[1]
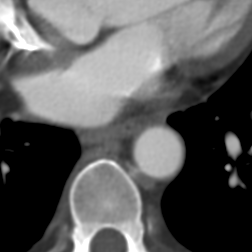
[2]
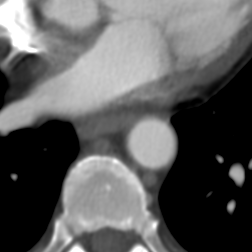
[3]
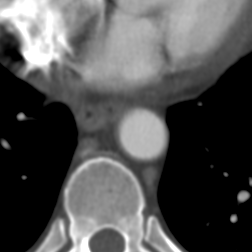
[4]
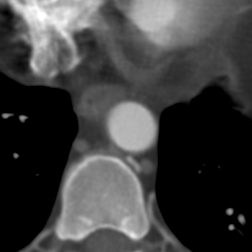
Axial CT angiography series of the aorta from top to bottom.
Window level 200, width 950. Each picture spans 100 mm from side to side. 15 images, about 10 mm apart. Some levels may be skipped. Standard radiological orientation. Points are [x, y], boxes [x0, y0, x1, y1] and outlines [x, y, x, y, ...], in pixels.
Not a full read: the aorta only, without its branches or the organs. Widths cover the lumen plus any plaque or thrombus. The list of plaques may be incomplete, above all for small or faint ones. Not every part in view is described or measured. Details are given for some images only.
Image 1. Descending thoracic aorta [134, 126, 181, 177]: single lumen, without aneurysm or stenosis, measuring 21 by 19 mm.
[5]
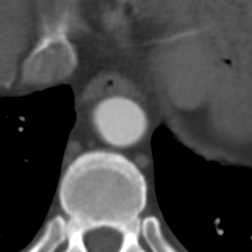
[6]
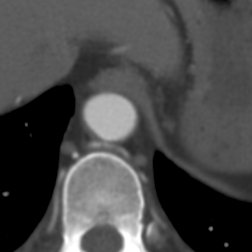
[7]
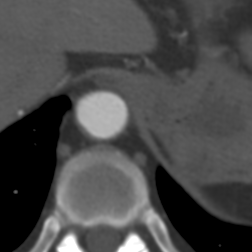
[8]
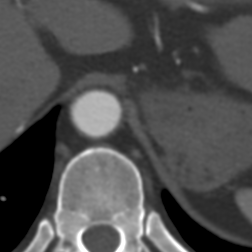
Image 7. Descending thoracic aorta [77, 92, 127, 137]: not aneurysmal, dissected or narrowed, measuring 20 by 18 mm.
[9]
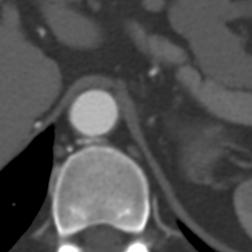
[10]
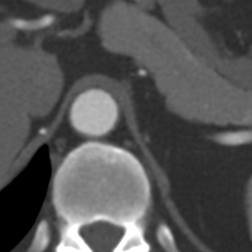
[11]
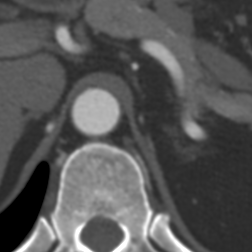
Image 9. Aorta [70, 91, 117, 135]: not aneurysmal, dissected or narrowed, diameter about 18 mm.
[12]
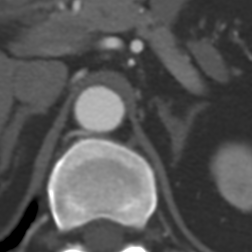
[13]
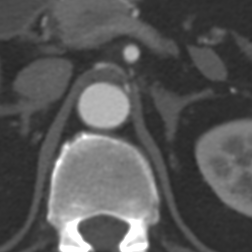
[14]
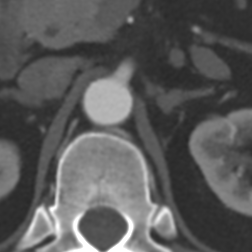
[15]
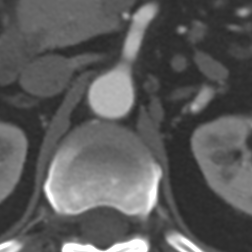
Image 12. Aorta [75, 87, 123, 130]: no aneurysm, dissection or stenosis, diameter about 19 mm.
Impression:
No aneurysm, dissection or stenosis on these images.